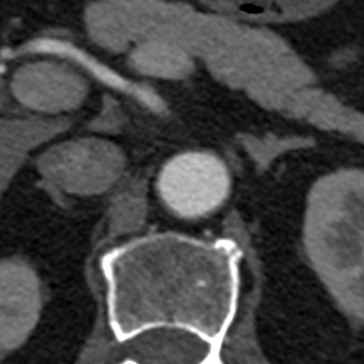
CT angiogram of the abdomen, axial slice.
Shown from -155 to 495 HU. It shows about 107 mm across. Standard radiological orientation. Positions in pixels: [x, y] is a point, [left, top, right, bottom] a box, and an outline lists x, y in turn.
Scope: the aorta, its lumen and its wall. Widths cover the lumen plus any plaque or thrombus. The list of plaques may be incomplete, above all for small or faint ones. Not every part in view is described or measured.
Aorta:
Abdominal aorta [161, 154, 226, 215]: single lumen, without aneurysm or stenosis, 19 x 18 mm.
Impression:
No aneurysm, dissection or stenosis here.